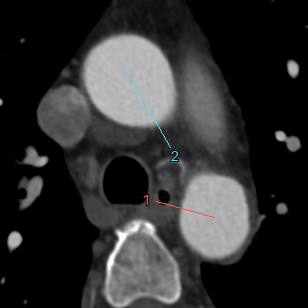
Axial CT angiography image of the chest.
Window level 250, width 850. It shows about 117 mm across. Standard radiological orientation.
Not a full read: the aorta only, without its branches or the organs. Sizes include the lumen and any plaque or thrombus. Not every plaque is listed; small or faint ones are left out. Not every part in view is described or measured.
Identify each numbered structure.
1. Contrast-filled lumen of the descending aorta.
2. Contrast-filled lumen of the ascending aorta.
Mild dilatation of the descending aorta. Atherosclerosis, with non-calcified plaque or thrombus.